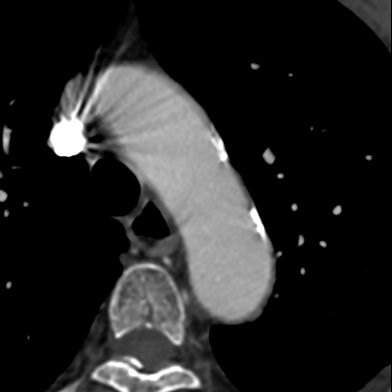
CT angiogram of the upper chest, axial slice.
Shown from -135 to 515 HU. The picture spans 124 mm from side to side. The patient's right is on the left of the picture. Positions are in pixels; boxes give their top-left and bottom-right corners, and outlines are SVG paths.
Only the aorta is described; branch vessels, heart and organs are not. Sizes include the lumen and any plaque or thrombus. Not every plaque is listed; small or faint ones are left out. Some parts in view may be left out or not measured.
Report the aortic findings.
Aortic arch outline M115 67L162 77L226 143L230 171L245 207L266 236L270 257L266 290L244 316H219L199 300L176 217L102 125L98 107Z: no aneurysm, dissection or stenosis, seen along its length, about 26 mm in width. Contrast-filled lumen: near 280 HU. Wall calcification: (x=224, y=156); (x=253, y=215).